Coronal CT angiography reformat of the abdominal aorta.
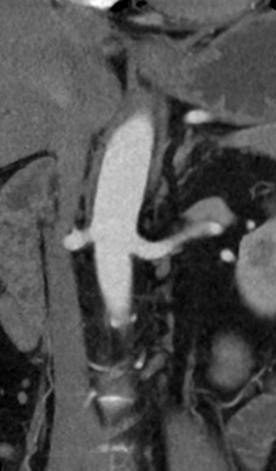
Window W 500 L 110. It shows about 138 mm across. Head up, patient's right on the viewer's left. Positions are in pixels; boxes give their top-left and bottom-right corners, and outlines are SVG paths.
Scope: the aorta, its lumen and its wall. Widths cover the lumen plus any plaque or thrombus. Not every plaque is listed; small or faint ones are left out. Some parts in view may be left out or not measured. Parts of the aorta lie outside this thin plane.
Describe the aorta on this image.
Abdominal aorta outline M140 115H145L152 130L148 168L134 221V231L142 239V251L128 253V306L121 313L122 317H117L107 303L99 280L95 241L87 240L86 236L94 217L106 150L115 131Z: not aneurysmal, dissected or narrowed, greatest width here about 22 mm.